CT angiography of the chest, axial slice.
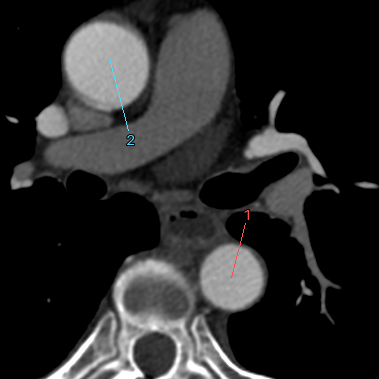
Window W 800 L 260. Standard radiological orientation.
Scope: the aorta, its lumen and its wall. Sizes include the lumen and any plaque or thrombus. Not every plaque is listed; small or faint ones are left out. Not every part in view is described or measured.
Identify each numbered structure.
1. Patent lumen of the descending thoracic aorta.
2. Patent lumen of the proximal ascending aorta.
No aneurysm, dissection or stenosis here.